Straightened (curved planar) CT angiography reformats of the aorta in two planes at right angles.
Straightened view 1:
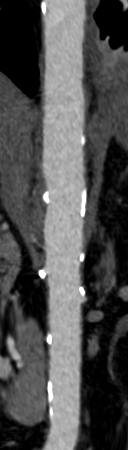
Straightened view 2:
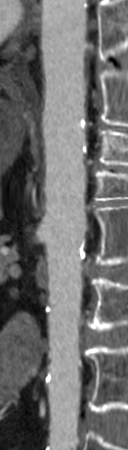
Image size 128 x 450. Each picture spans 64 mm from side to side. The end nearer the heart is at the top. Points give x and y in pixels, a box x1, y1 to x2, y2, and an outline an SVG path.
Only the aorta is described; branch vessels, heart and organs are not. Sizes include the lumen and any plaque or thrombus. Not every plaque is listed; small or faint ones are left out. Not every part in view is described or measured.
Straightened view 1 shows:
Aorta from the descending thoracic part to the abdominal part outline M43 0H85L81 43L84 259L78 270L82 298L79 416L78 434L72 449H48L45 446L51 425L47 388L49 286L39 276L46 259L43 228L47 209L41 199L46 191L42 169L46 67L45 27L41 15Z: single lumen, without aneurysm or stenosis, up to about 20 mm wide on this picture. Calcified plaque: (x=42, y=274); (x=46, y=197); (x=49, y=339); (x=49, y=388); (x=82, y=140); (x=82, y=212).
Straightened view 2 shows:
Aorta from the descending thoracic part to the abdominal part outline M42 0H87L83 58L87 230L78 330L83 373L79 374L74 449L49 446L50 295L46 245L40 238L46 212Z: no aneurysm, dissection or stenosis, up to about 22 mm wide on this picture. Calcified plaque: (x=48, y=379); (x=82, y=123); (x=82, y=254).
IMPRESSION
No aneurysm, dissection or stenosis here. Atherosclerosis, with calcified plaque.